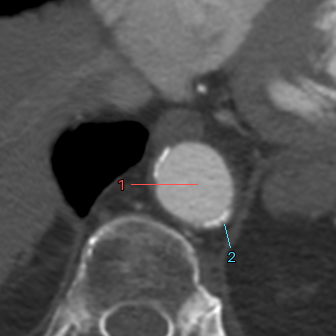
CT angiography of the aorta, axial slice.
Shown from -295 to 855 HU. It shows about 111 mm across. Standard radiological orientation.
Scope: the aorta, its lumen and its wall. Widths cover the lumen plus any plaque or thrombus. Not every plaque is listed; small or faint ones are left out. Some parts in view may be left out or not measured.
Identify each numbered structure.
1. Lumen of the aorta.
2. Calcified plaque in the aorta.
No aneurysm, dissection or stenosis here. Calcified plaque.